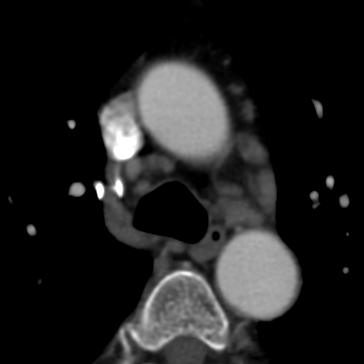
Transverse CT angiogram image through the chest.
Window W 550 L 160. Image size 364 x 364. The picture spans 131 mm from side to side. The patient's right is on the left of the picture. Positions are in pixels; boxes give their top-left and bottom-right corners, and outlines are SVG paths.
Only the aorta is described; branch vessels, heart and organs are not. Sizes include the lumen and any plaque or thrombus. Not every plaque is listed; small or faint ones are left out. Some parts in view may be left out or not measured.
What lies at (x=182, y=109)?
Lumen of the ascending aorta.
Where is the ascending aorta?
Outline M162 66H181L195 71L209 83L218 97L224 113V138L214 150L205 154L180 152L164 143L145 124L139 107V90L145 79Z.
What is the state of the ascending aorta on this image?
No aneurysm, dissection or stenosis.
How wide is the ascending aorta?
Short axis about 27 mm (oblique cut).
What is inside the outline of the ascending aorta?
Lumen: about 240 HU.
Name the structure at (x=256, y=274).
Lumen of the descending thoracic aorta.
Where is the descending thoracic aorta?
Outline M247 233H263L272 237L291 260L294 270L291 296L279 310L268 315H254L242 310L219 285V263L223 253L235 238Z.
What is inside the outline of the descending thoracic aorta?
Lumen: about 240 HU.
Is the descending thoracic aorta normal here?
Not aneurysmal, dissected or narrowed.
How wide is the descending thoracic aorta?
About 29 mm across.